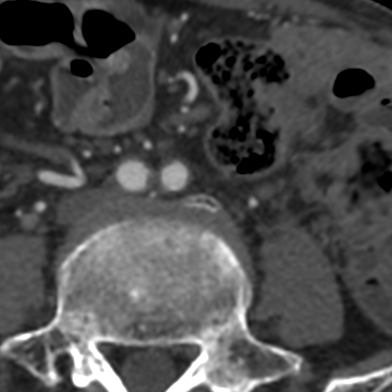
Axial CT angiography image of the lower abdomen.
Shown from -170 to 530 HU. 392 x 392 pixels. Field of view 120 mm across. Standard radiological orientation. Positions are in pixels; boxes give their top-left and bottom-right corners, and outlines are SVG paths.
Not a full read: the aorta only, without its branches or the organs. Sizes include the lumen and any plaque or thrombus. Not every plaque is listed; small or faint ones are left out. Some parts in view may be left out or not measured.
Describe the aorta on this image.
Left iliac artery (x=177, y=176): no dissection or stenosis seen.